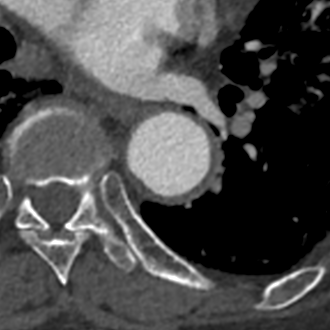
Transverse CT angiography image through the chest.
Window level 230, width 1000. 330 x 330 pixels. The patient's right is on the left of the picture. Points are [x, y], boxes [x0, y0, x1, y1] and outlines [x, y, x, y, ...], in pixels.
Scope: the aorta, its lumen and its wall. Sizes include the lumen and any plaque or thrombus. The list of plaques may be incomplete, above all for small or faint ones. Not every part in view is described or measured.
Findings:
Descending aorta [125, 111, 216, 200]: not aneurysmal, dissected or narrowed. Patent lumen: [169, 153]. Non-calcified plaque or thrombus: outline [207, 135, 212, 137, 216, 148, 212, 178, 199, 193, 173, 200, 174, 194, 190, 189, 206, 173], along the left posterior wall, about 70 HU.
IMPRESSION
No aneurysm, dissection or stenosis here. Atherosclerosis, with non-calcified plaque or thrombus.